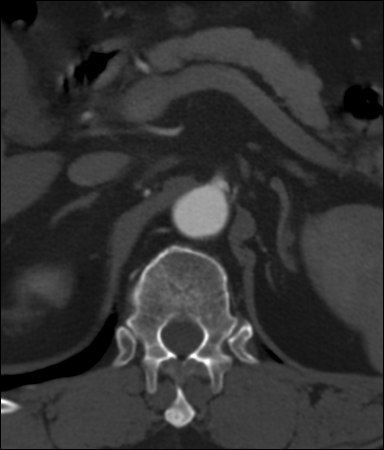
Transverse CT angiogram image through the aorta.
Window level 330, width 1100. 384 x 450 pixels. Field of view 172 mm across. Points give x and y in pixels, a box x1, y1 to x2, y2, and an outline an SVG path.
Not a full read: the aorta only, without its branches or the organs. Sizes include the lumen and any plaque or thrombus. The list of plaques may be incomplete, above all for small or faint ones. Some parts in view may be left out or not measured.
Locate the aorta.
Outline M207 183L225 187L228 215L224 227L216 236L210 239H195L186 236L176 226L173 220V205L174 201L187 191Z.
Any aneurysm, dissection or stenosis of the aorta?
Mild dilatation; no dissection or stenosis.
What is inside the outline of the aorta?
Patent lumen: about 460 HU.
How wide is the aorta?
Measuring 27 by 24 mm.